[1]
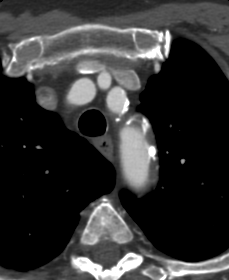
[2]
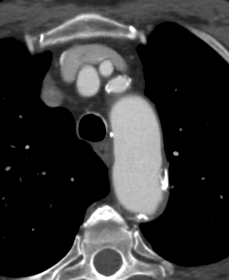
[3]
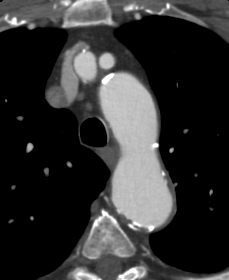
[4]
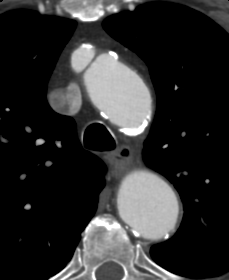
CT of the aorta, axial stack going downward.
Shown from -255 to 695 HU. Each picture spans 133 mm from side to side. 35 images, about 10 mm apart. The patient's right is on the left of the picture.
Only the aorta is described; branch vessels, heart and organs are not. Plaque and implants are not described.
Images 1 to 4: ascending aorta, aortic arch and descending thoracic aorta.
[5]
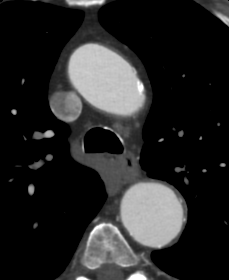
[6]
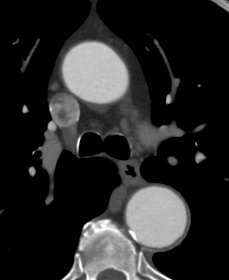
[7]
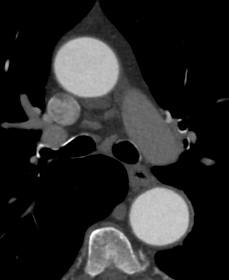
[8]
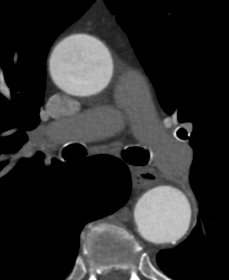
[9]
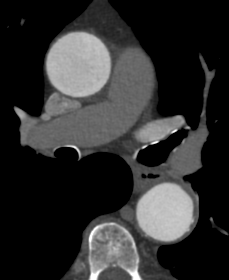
Images 5-9 pass through the ascending aorta and descending thoracic aorta.
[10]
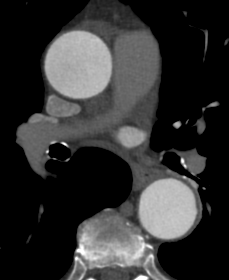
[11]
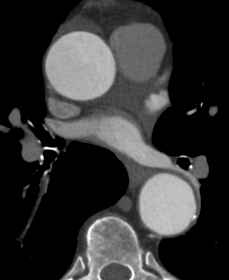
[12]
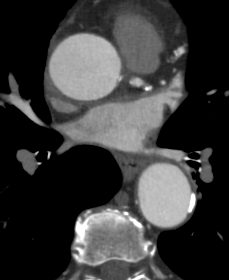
Images 10-12 pass through the ascending aorta and descending thoracic aorta.
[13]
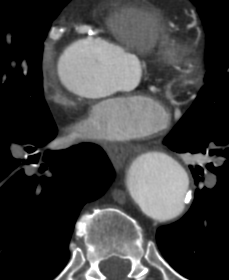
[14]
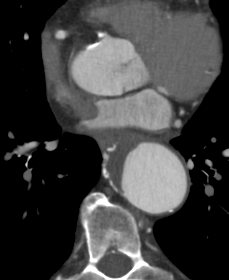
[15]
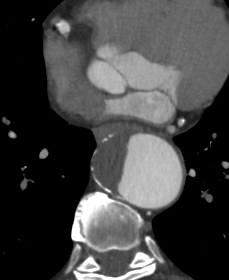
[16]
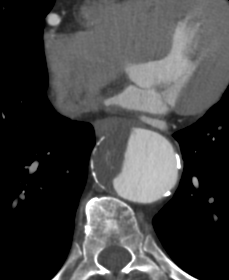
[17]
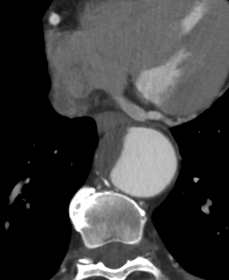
Images 13-17 pass through the proximal ascending aorta and descending thoracic aorta.
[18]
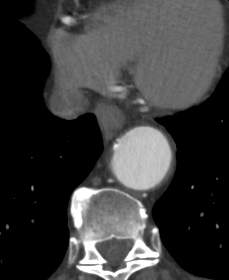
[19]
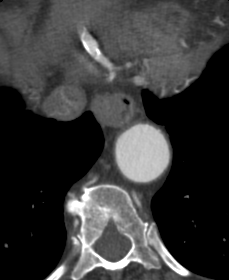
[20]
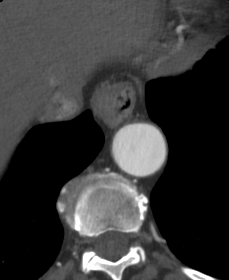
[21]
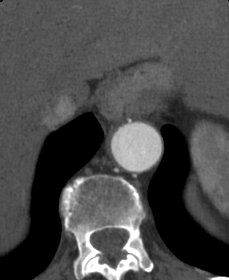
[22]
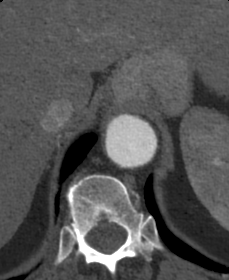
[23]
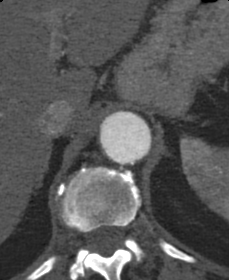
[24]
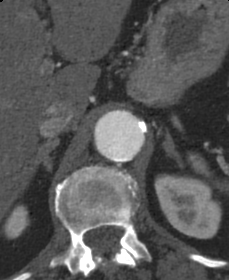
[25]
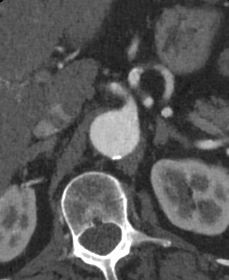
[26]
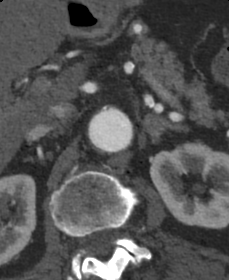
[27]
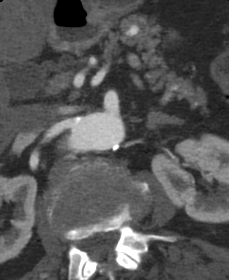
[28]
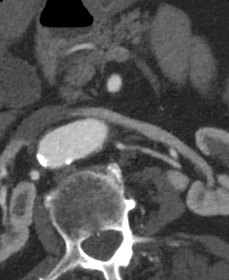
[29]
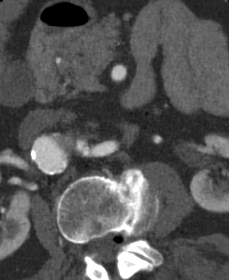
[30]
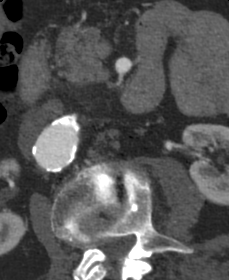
Images 28 to 30: abdominal aorta.
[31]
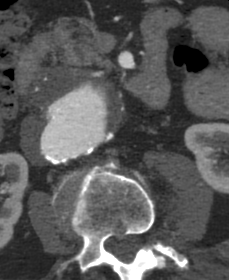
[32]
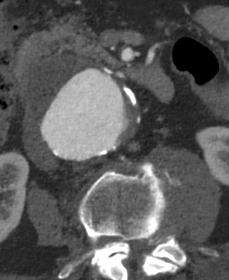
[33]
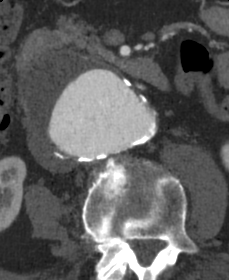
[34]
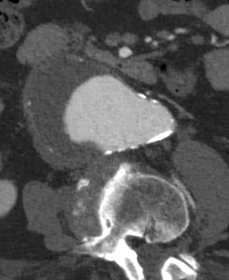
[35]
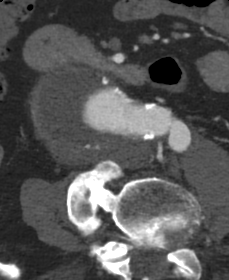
Images 31-35 pass through the abdominal aorta and aortic bifurcation.
Impression:
This is an arterial-phase CT angiogram. Diagnosis for the scan as a whole: aortic aneurysm.